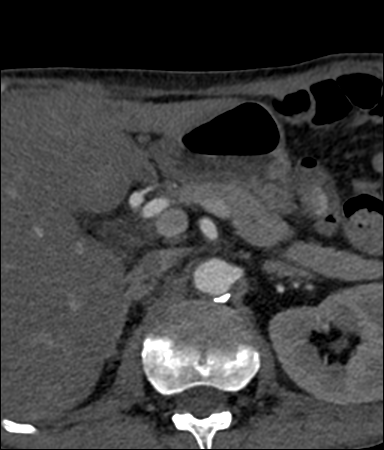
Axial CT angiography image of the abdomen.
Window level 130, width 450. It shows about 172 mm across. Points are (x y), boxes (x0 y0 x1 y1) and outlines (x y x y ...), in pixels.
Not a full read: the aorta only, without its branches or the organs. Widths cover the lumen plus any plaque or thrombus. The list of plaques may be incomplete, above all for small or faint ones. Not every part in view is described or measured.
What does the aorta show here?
Abdominal aorta: outline (210 261 222 261 230 267 231 283 225 302 218 302 210 291 199 288 195 281 195 272)
- finding: no aneurysm, dissection or stenosis
- size: 19 x 16 mm
- patent lumen: about 190 HU
- calcified plaque: (226 297), on the posterior side